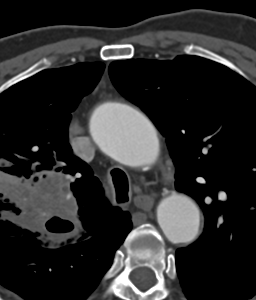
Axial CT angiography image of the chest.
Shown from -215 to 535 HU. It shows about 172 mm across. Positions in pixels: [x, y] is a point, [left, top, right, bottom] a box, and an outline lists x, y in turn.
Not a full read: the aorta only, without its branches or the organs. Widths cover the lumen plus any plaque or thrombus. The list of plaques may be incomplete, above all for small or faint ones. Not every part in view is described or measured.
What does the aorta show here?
Ascending aorta outline [106, 103, 126, 105, 141, 114, 151, 124, 157, 139, 158, 150, 154, 160, 147, 169, 143, 169, 138, 165, 120, 162, 103, 151, 94, 140, 90, 131, 91, 118, 94, 111]: borderline calibre; not dissected or narrowed, about 35 mm wide, cut at a slant.
Descending aorta outline [172, 195, 185, 197, 194, 205, 200, 214, 200, 226, 194, 236, 189, 240, 172, 241, 166, 235, 158, 221, 158, 207, 166, 198]: single lumen, without aneurysm or stenosis, about 28 mm wide, cut at a slant.